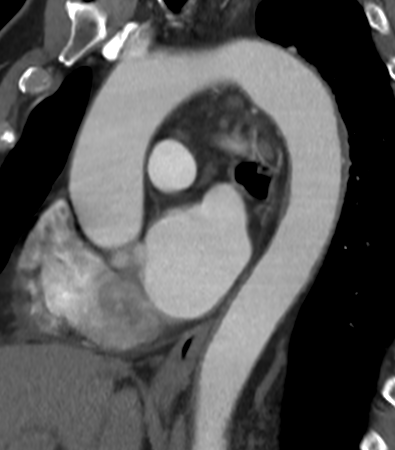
CT angiogram, oblique sagittal view along the aortic arch.
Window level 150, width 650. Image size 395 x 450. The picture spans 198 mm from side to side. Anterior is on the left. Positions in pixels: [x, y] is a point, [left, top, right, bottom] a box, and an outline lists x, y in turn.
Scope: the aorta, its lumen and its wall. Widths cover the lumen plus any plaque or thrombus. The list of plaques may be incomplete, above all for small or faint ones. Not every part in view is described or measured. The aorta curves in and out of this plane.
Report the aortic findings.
[{"segment": "aorta from the ascending part to the descending thoracic part", "location": "[70, 40, 350, 449]", "finding": "borderline in width in the ascending part, below aneurysm size; no dissection or stenosis", "size": "up to about 36 mm wide on this picture", "non-calcified wall material": "[286, 201]; [344, 149]"}]